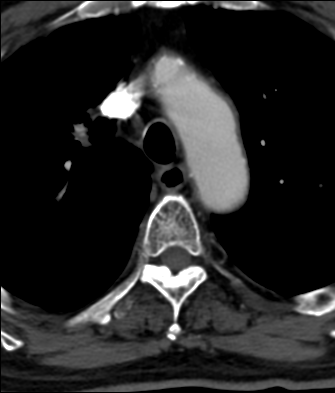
Transverse CT angiography image through the upper chest.
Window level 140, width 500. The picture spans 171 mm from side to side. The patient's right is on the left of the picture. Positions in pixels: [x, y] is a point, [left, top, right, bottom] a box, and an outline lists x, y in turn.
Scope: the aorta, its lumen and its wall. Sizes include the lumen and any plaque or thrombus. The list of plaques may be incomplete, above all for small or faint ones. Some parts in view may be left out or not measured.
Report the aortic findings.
Aortic arch outline [161, 58, 179, 58, 186, 69, 230, 109, 247, 177, 243, 195, 230, 207, 214, 209, 208, 206, 200, 195, 197, 181, 190, 174, 183, 141, 166, 113, 161, 94, 152, 85, 155, 65]: single lumen, without aneurysm or stenosis, cut lengthwise, about 29 mm wide. Patent lumen: near 210 HU.